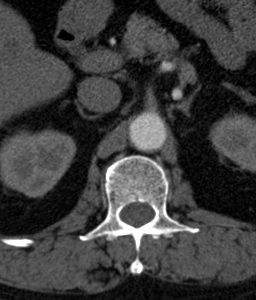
Axial CT angiography image of the aorta.
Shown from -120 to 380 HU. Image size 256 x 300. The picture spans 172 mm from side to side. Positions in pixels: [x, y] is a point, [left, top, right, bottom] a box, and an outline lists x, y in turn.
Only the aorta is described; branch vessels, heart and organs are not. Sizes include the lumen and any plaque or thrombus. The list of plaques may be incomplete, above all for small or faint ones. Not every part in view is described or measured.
Findings:
Aorta [130, 113, 165, 149]: single lumen, without aneurysm or stenosis, about 25 mm across. Contrast-filled lumen: about 210 HU.
Impression:
No aneurysm, dissection or stenosis here.